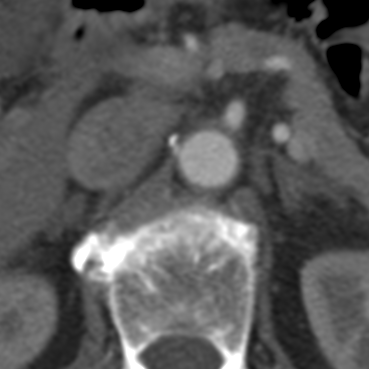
Transverse CT angiogram image through the abdomen.
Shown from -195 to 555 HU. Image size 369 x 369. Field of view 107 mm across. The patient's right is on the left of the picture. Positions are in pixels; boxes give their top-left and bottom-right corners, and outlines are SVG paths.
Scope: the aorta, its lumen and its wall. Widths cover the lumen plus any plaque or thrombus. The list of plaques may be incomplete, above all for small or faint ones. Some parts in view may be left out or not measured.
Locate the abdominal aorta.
x1=169 y1=133 x2=235 y2=185.
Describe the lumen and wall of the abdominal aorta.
Lumen: about 270 HU.
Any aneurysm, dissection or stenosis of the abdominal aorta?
Single lumen, without aneurysm or stenosis.
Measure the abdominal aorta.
Short axis about 15 mm (oblique cut).